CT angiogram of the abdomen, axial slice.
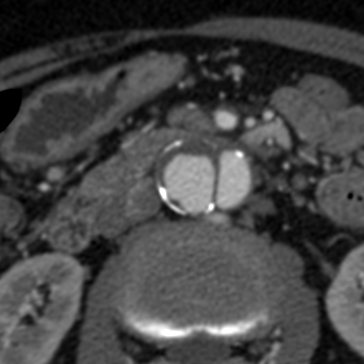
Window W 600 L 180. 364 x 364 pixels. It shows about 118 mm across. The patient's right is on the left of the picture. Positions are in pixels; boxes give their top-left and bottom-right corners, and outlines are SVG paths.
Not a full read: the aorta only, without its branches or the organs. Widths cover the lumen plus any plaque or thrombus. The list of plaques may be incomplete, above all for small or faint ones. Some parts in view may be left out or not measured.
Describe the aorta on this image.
Abdominal aorta x1=156 y1=138 x2=250 y2=211: dissection, with two lumens, measuring 32 by 24 mm. True lumen: outline M225 150L246 159L250 188L235 205L218 207L220 155Z, on the left side, near 290 HU. False lumen: (x=189, y=179), on the right side, about 270 HU. Non-calcified wall material: outline M187 140L208 146L217 155L219 165L214 166L206 155L177 153L159 170L162 155Z, along the right anterior wall, near 50 HU. Calcified plaque: (x=162, y=191), along the right posterior wall; (x=211, y=206), along the posterior wall; (x=239, y=154), on the left anterior side.